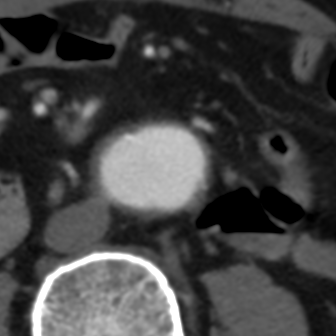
Axial CT angiogram image of the abdomen.
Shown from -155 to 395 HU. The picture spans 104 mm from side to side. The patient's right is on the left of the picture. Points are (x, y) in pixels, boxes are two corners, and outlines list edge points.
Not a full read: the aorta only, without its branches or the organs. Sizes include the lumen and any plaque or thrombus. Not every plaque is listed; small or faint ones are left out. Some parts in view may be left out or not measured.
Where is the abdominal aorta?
(91, 121)-(210, 213).
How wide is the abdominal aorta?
38 x 29 mm.
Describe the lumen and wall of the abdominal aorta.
Contrast-filled lumen: (155, 168). Non-calcified plaque or thrombus: outline (134, 121) (163, 124) (144, 127) (137, 133) (125, 129) (124, 135) (111, 145) (100, 165) (102, 184) (115, 199) (108, 202) (95, 187) (91, 172) (95, 147) (110, 130), on the right anterior side; (132, 209), on the posterior side; outline (207, 163) (210, 178) (204, 184) (204, 193) (191, 206) (186, 206) (184, 203) (203, 177) (203, 166), on the left side.
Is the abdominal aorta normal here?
Aneurysmal dilatation.